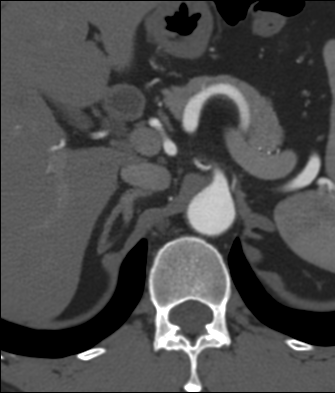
CT angiogram of the aorta, axial slice.
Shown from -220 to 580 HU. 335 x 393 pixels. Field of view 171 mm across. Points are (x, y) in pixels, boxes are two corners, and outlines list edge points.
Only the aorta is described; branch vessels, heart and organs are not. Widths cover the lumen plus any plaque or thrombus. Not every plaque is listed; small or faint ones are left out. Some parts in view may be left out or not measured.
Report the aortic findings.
Aorta: (187, 187)-(233, 233)
- finding: not aneurysmal, dissected or narrowed
- size: about 24 mm across